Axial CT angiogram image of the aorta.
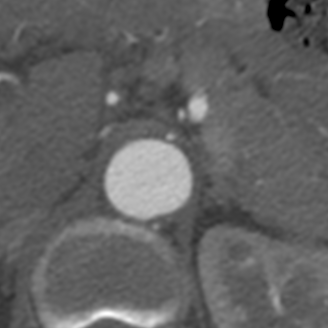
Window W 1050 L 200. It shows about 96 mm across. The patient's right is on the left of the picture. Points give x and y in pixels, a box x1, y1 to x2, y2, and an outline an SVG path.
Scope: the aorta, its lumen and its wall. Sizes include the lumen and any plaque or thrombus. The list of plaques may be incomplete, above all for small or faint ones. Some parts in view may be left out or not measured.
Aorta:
Aorta outline M140 142L171 146L185 162L188 193L168 210L129 214L108 193L110 161L123 148Z: single lumen, without aneurysm or stenosis, measuring 24 by 21 mm. Contrast-filled lumen: about 440 HU.
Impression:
No aneurysm, dissection or stenosis here.